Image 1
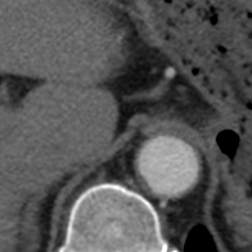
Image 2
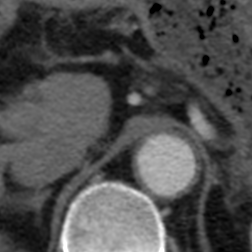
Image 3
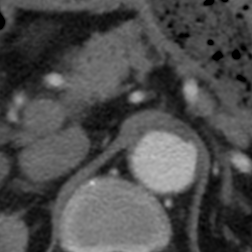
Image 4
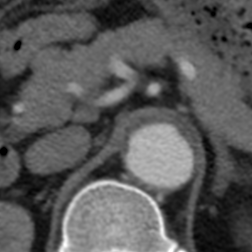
Consecutive axial CT angiography images running from head to feet.
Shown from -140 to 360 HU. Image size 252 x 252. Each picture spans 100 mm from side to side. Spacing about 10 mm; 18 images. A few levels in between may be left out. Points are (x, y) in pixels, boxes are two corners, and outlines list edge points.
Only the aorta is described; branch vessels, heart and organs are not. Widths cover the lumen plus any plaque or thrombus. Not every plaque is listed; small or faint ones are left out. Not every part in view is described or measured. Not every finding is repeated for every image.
Image 1. Aorta (138, 136)-(198, 194): not aneurysmal, dissected or narrowed, diameter about 24 mm.
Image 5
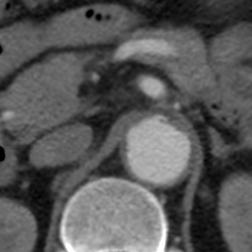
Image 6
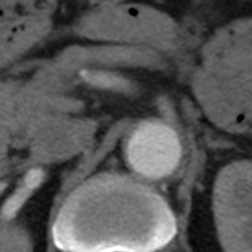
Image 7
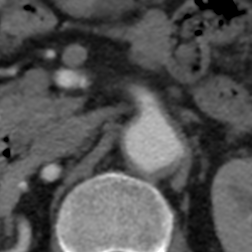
Image 6. Abdominal aorta (128, 123)-(181, 177): no aneurysm, dissection or stenosis, about 22 mm across.
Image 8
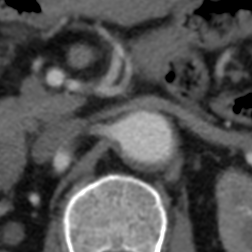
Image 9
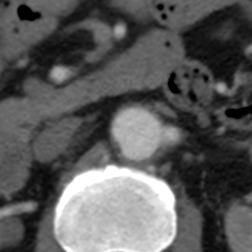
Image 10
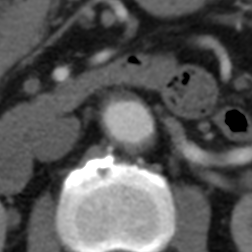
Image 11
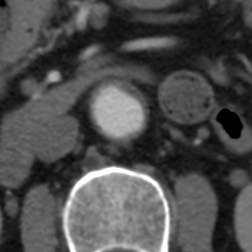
Image 9. Abdominal aorta (112, 107)-(167, 159): not aneurysmal, dissected or narrowed, measuring 22 by 20 mm.
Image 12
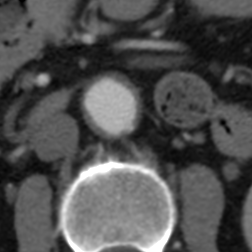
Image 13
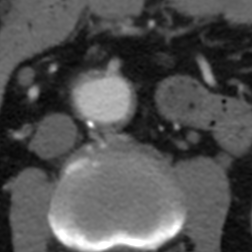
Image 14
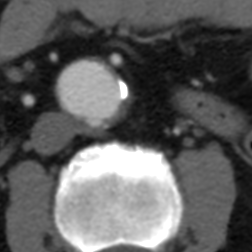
Image 12. Abdominal aorta (85, 79)-(135, 133): not aneurysmal, dissected or narrowed, measuring 23 by 19 mm.
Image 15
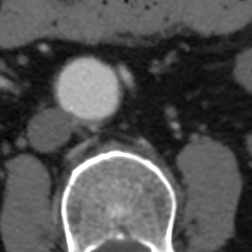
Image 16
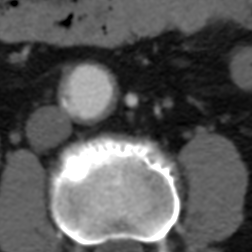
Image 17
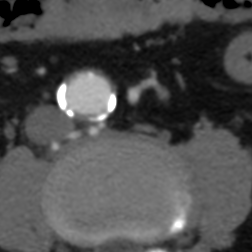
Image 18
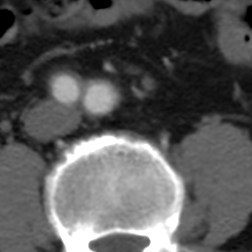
Image 15. Abdominal aorta (57, 58)-(117, 120): not aneurysmal, dissected or narrowed, about 25 mm across.
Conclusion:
Mild dilatation of the aorta, seen from images 4 to 14. No dissection or stenosis on these images. Atherosclerosis, with calcified plaque and non-calcified plaque or thrombus.